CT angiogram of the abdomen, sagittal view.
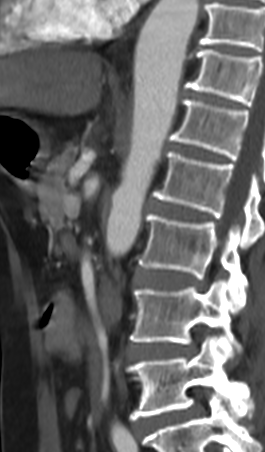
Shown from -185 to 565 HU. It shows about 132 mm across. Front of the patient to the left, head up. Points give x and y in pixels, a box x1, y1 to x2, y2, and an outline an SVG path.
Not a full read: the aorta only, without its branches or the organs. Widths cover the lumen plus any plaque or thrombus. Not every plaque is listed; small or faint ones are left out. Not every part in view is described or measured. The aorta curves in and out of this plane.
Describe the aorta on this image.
Aorta from the descending thoracic part to the abdominal part outline M160 0H196V17L177 82V121L170 122L154 160L137 232L123 253H114L107 241L108 222L132 148L136 47Z: single lumen, without aneurysm or stenosis, greatest width here about 24 mm. Non-calcified wall material: (x=174, y=119).